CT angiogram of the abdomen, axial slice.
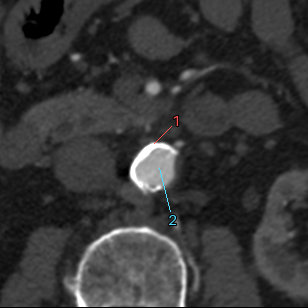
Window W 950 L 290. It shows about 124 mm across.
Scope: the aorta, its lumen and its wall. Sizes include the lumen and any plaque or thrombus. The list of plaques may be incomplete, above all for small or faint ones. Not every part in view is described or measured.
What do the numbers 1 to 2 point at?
1. Calcified plaque in the abdominal aorta.
2. Contrast-filled lumen of the abdominal aorta.
Wall thickening (plaque or thrombus) of the abdominal aorta. Aortic wall calcification.